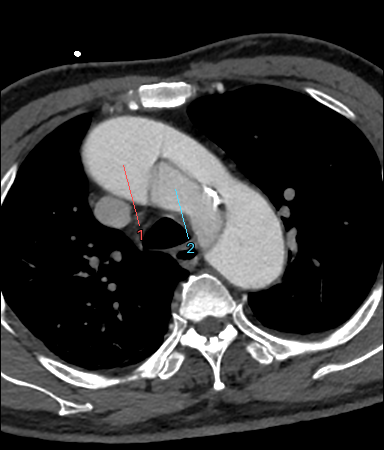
CT angiogram of the upper chest, axial slice.
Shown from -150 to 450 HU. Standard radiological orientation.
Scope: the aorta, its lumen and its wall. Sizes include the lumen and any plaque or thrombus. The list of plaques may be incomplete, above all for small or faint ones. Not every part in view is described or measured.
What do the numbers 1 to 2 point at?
1. False lumen of the aortic arch.
2. True lumen of the aortic arch.
Dissection of the aortic arch. Calcified plaque.